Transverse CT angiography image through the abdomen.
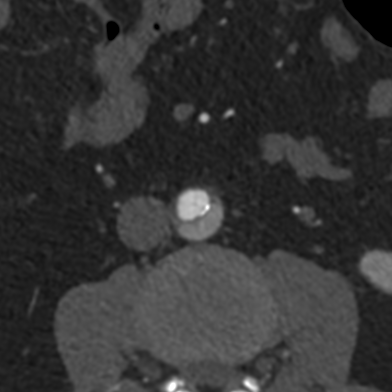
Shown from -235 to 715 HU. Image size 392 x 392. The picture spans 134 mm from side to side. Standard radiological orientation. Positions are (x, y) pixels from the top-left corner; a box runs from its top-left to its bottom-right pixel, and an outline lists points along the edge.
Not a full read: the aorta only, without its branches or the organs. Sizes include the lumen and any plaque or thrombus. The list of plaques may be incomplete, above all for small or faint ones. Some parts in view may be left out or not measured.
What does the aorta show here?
Abdominal aorta: (177, 189)-(221, 239)
- finding: dissection, with two lumens
- size: 18 x 15 mm
- true lumen: outline (189, 189) (204, 192) (192, 221) (182, 220) (177, 215) (177, 199), along the right anterior wall, near 440 HU
- false lumen: outline (212, 205) (221, 209) (219, 224) (201, 239) (187, 237) (181, 227) (185, 224) (195, 226), on the left posterior side, about 210 HU
- wall calcification: (207, 207), along the left anterior wall